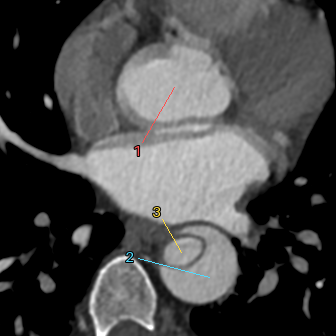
CT angiogram of the chest, axial slice.
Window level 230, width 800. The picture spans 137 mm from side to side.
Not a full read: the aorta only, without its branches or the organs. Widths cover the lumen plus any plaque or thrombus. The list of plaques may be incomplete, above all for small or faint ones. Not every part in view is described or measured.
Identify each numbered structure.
1. Patent lumen of the proximal ascending aorta.
2. False lumen of the descending aorta.
3. True lumen of the descending aorta.
Dissection of the descending aorta. The ascending aorta is spared here and on the rest of the scan: Stanford type B.